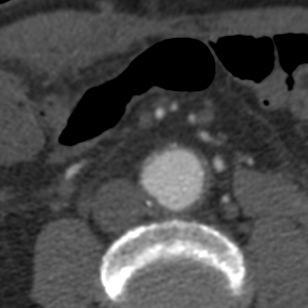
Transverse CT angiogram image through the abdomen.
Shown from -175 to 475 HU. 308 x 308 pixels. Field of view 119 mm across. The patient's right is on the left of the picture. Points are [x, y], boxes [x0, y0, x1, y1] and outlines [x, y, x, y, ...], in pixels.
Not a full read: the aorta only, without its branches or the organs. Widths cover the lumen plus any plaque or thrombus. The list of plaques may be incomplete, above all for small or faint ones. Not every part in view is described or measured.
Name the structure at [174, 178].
Patent lumen of the abdominal aorta.
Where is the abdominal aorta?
Outline [168, 144, 182, 144, 194, 149, 209, 167, 209, 191, 200, 204, 187, 213, 168, 214, 149, 207, 140, 186, 140, 172, 145, 160, 156, 149].
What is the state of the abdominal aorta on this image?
Mildly dilated; no dissection or stenosis.
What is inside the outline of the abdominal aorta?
Patent lumen: outline [175, 148, 191, 151, 203, 162, 204, 171, 200, 198, 180, 211, 170, 211, 158, 204, 156, 198, 149, 195, 140, 183, 145, 160, 154, 153]. Non-calcified plaque or thrombus: [207, 181], on the left side.
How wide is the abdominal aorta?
Diameter about 28 mm.